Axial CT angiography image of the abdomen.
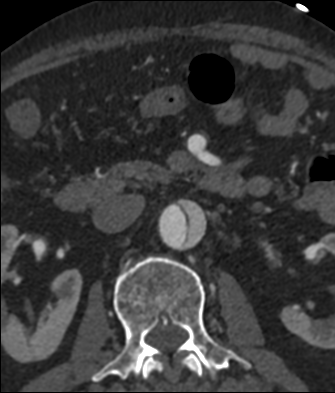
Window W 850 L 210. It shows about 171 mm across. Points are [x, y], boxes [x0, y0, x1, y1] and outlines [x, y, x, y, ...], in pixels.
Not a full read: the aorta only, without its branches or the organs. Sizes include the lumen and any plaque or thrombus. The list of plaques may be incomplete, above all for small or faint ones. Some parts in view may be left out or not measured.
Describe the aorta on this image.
Abdominal aorta outline [180, 200, 192, 202, 201, 210, 205, 228, 201, 237, 190, 247, 174, 248, 161, 236, 160, 217, 169, 206]: dissection, about 24 mm across. True lumen: outline [172, 204, 178, 206, 184, 214, 185, 226, 188, 228, 185, 233, 186, 247, 184, 248, 172, 247, 161, 236, 160, 217], along the right wall, near 340 HU. False lumen: [197, 224], along the left wall, about 250 HU.